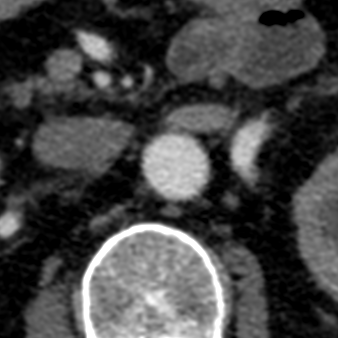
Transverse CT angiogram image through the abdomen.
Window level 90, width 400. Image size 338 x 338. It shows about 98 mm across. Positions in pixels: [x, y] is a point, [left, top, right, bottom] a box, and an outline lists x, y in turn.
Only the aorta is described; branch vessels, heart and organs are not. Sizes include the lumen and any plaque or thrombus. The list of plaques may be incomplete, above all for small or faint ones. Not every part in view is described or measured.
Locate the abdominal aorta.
[145, 136, 204, 197].
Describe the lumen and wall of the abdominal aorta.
Patent lumen: about 200 HU.
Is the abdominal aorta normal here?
Not aneurysmal, dissected or narrowed.
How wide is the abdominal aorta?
Measuring 19 by 17 mm.